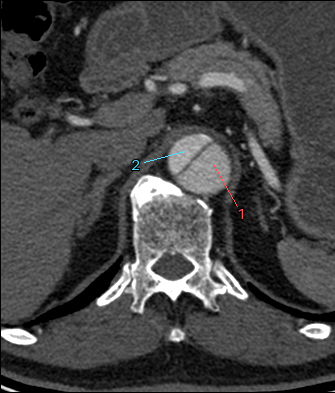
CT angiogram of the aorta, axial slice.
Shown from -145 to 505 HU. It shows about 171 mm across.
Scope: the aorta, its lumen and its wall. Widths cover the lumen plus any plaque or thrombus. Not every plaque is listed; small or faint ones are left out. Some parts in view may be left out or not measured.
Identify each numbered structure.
1. False lumen of the aorta.
2. True lumen of the aorta.
Dissection of the aorta.